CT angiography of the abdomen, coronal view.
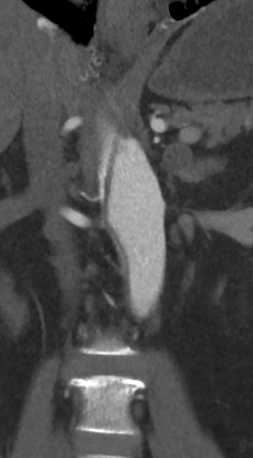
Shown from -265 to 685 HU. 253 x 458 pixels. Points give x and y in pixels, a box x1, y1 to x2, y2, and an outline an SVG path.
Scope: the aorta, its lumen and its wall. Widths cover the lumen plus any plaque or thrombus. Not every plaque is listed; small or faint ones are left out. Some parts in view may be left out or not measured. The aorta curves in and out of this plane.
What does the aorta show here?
Abdominal aorta outline M98 126H112L122 137L139 143L164 202L162 283L145 315L138 316L133 308L115 230L107 227L102 216L107 206L95 197L100 192L97 170L103 140L99 138L104 129Z: dissection, with two lumens. True lumen: (x=109, y=138). False lumen: outline M119 137H130L138 142L156 176L164 202L162 283L156 300L145 315H139L133 308L127 255L106 219L110 181L115 177L111 175L115 171L114 158L121 146L117 140Z, near 370 HU.